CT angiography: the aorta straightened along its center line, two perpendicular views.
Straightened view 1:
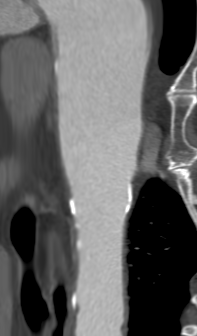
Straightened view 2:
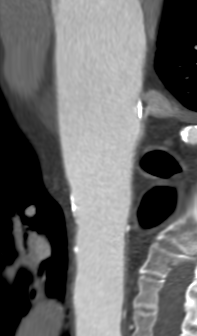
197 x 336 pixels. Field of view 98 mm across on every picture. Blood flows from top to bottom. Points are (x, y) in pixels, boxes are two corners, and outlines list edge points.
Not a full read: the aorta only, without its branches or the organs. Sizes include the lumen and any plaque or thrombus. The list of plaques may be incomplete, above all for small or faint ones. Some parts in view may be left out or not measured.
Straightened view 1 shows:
Aorta from the ascending part to the arch (33, 0)-(149, 183): aneurysmal, up to about 47 mm wide on this picture. Non-calcified plaque or thrombus: (54, 86). Wall calcification: (128, 183).
Aorta from the arch to the descending thoracic part (67, 179)-(131, 335): not aneurysmal, dissected or narrowed, greatest width here about 27 mm. Non-calcified plaque or thrombus: (73, 316), about 60 HU. Wall calcification: (73, 210); (74, 300); (127, 208).
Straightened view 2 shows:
Aorta from the ascending part to the arch (51, 0)-(146, 182): aneurysmal, greatest width here about 46 mm. Wall calcification: (139, 108).
Aorta from the arch to the descending thoracic part (68, 180)-(132, 335): no aneurysm, dissection or stenosis, up to about 29 mm wide on this picture. Wall calcification: (73, 207); (76, 249).
Impression:
Aneurysm of the ascending aorta and aortic arch. Calcified and non-calcified wall material.